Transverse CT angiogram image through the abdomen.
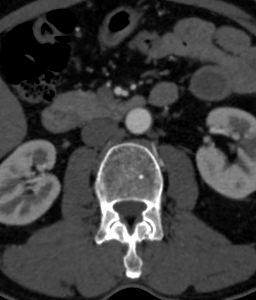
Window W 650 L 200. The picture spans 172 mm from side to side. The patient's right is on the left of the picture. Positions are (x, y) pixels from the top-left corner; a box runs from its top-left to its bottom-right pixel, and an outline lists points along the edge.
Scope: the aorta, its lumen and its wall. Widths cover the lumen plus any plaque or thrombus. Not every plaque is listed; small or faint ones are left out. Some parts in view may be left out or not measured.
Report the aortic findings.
Abdominal aorta (127, 109)-(150, 132): no aneurysm, dissection or stenosis, measuring 17 by 16 mm.